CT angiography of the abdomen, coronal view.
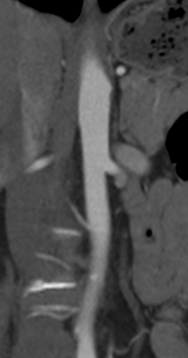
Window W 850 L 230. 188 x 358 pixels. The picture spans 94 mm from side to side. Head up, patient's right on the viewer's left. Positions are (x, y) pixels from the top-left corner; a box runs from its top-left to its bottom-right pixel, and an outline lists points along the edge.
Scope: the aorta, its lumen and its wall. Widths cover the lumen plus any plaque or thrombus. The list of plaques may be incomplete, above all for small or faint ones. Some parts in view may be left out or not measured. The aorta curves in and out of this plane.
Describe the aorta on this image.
[{"segment": "abdominal aorta", "location": "outline (86, 60) (95, 60) (95, 64) (109, 83) (107, 113) (109, 162) (107, 169) (103, 172) (108, 229) (101, 277) (97, 283) (96, 294) (93, 296) (87, 296) (87, 294) (92, 287) (91, 276) (96, 255) (89, 226) (84, 141) (80, 122) (82, 73)", "finding": "not aneurysmal, dissected or narrowed", "size": "greatest width here about 14 mm"}]